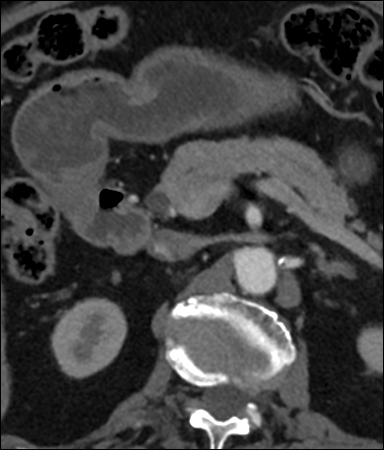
Transverse CT angiography image through the abdomen.
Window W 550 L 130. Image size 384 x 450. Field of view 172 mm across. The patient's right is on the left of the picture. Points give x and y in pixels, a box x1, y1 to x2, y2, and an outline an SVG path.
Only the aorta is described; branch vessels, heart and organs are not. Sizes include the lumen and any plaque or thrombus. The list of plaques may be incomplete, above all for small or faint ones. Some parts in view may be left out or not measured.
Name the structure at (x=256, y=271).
Patent lumen of the abdominal aorta.
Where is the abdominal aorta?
x1=236 y1=248 x2=279 y2=293.
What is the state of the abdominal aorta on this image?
Single lumen, without aneurysm or stenosis.
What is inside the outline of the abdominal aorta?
Patent lumen: near 250 HU. Calcified plaque: (x=279, y=261), along the left anterior wall.
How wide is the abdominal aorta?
Diameter about 20 mm.